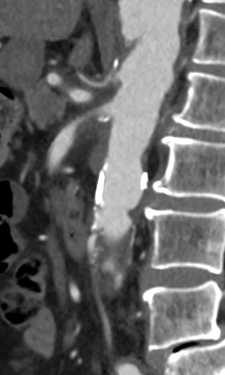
Sagittal CT angiogram reformat of the abdominal aorta.
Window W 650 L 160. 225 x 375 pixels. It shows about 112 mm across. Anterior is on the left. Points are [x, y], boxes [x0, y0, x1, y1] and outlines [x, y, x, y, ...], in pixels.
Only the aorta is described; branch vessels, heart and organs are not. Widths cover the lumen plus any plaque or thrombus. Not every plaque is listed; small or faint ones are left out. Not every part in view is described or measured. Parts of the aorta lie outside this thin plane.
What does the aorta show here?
Aorta from the descending thoracic part to the abdominal part [108, 0, 191, 158]: single lumen, without dissection or stenosis; this cut does not show the true width, greatest width here about 28 mm. Non-calcified wall material: outline [119, 21, 122, 23, 121, 34, 116, 35, 112, 29]; outline [116, 38, 124, 38, 127, 42, 136, 40, 135, 47, 126, 58, 120, 53, 121, 45, 114, 41]; outline [183, 1, 187, 3, 184, 8, 187, 15, 184, 19, 186, 20, 185, 26, 180, 31, 182, 34, 179, 35, 177, 29]. Wall calcification: [115, 63].
Abdominal aorta [87, 154, 148, 297]: stenosis, up to about 23 mm wide on this picture. Contrast-filled lumen: outline [110, 157, 138, 159, 141, 166, 137, 185, 137, 190, 141, 195, 136, 205, 126, 212, 131, 221, 129, 227, 113, 240, 109, 239, 104, 230, 97, 225, 97, 220, 100, 218, 99, 209, 107, 205, 104, 194]. Non-calcified wall material: outline [130, 226, 134, 230, 127, 236, 130, 267, 125, 284, 112, 297, 99, 291, 93, 283, 92, 273, 99, 270, 97, 261, 101, 252, 93, 235, 104, 235, 112, 242]; [131, 212]. Wall calcification: [99, 190]; [144, 179].